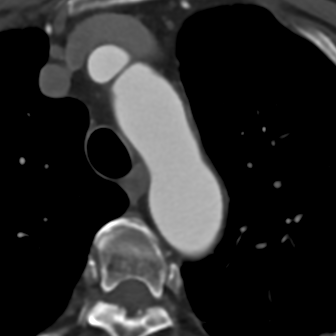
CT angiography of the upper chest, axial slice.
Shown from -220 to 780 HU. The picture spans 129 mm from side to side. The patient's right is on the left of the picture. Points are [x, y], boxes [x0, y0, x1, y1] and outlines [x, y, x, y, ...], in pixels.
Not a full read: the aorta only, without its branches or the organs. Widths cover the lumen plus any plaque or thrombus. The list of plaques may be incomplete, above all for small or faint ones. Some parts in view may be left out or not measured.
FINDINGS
Aortic arch outline [123, 65, 144, 65, 172, 88, 181, 102, 186, 125, 195, 141, 200, 160, 216, 181, 221, 197, 221, 218, 214, 237, 203, 249, 184, 251, 177, 248, 168, 241, 155, 221, 150, 207, 152, 172, 142, 153, 124, 132, 115, 111, 115, 73]: not aneurysmal, dissected or narrowed, cut lengthwise, about 27 mm wide. Contrast-filled lumen: about 460 HU.
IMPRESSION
No aneurysm, dissection or stenosis here.